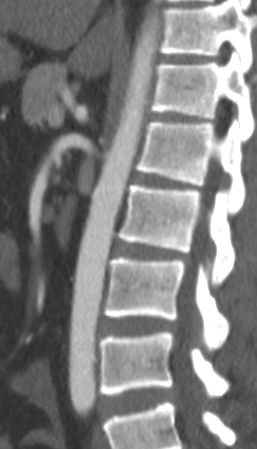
Sagittal CT angiogram reformat of the abdominal aorta.
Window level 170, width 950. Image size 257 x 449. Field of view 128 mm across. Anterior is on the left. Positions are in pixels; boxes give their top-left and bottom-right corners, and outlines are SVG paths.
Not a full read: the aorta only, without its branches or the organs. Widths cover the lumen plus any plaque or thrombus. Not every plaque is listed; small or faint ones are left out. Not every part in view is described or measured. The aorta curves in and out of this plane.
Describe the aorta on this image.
Aorta from the diaphragm to the abdominal part outline M149 23L157 26L149 75L154 84L145 93L135 152L104 264L100 291L104 294L94 330V399L89 407H76L71 390V335L77 266L91 214V195L122 123L128 97L124 86L131 81L136 51Z: no aneurysm, dissection or stenosis, cut off-center by this plane.